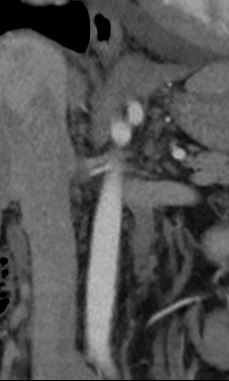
CT angiogram of the abdomen, coronal view.
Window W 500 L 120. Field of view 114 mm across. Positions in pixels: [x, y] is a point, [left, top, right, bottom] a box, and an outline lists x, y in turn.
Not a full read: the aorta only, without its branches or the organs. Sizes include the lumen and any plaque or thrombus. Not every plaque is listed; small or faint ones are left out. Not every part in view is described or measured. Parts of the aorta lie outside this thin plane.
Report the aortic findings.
Abdominal aorta outline [112, 171, 117, 171, 120, 215, 116, 239, 118, 244, 116, 246, 115, 277, 112, 286, 114, 294, 106, 338, 108, 363, 101, 363, 90, 347, 87, 295, 97, 207]: unremarkable, up to about 13 mm wide on this picture.